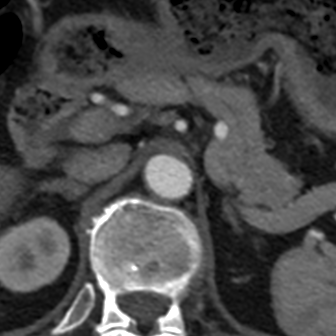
Axial CT angiogram image of the abdomen.
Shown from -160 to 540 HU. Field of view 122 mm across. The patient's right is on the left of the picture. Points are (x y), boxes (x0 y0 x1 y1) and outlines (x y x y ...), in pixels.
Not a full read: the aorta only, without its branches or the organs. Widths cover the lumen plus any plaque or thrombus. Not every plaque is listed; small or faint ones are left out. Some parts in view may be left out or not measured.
FINDINGS
Abdominal aorta (146 156 190 196): not aneurysmal, dissected or narrowed, 18 x 14 mm. Lumen: near 340 HU.
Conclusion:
No aneurysm, dissection or stenosis here.